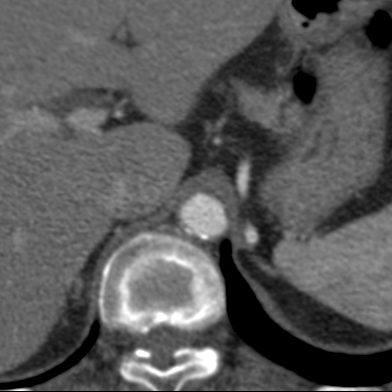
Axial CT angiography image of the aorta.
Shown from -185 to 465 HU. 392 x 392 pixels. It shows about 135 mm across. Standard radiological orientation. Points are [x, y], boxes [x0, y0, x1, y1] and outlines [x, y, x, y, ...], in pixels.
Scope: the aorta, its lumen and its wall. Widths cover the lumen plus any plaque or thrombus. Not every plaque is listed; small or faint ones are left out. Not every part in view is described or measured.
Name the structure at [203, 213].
Contrast-filled lumen of the aorta.
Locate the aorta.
Outline [197, 195, 206, 195, 222, 207, 224, 227, 212, 237, 200, 237, 186, 229, 182, 208].
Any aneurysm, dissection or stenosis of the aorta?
Not aneurysmal, dissected or narrowed.
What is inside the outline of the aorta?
Contrast-filled lumen: about 270 HU. Wall calcification: [204, 236], on the posterior side.
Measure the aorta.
16 x 14 mm.